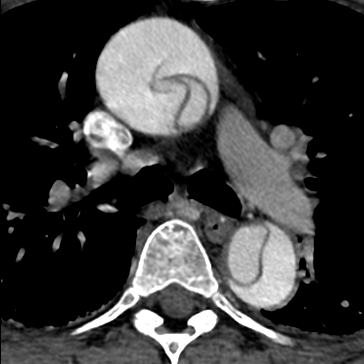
CT angiogram of the chest, axial slice.
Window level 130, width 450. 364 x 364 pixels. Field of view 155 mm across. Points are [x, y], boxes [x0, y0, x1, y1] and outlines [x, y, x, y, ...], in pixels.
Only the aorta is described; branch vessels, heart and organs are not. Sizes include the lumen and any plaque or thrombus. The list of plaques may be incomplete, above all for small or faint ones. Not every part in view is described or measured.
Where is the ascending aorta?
[96, 19, 217, 133].
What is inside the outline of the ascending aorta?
True lumen: [194, 108], on the left posterior side, near 220 HU. False lumen: [130, 64], nearly circumferential, about 250 HU.
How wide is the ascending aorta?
Measuring 51 by 48 mm.
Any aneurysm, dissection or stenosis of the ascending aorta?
Dissected and aneurysmal.
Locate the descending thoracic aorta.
[229, 225, 294, 306].
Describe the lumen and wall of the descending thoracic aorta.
True lumen: outline [243, 227, 262, 227, 266, 231, 258, 254, 258, 271, 249, 283, 234, 278, 229, 267, 230, 243], on the right anterior side. False lumen: outline [270, 225, 281, 230, 291, 243, 294, 278, 292, 288, 284, 299, 269, 306, 255, 306, 243, 300, 230, 287, 230, 283, 248, 287, 262, 276, 262, 252, 270, 237], on the left posterior side, about 270 HU.
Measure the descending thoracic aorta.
36 x 28 mm.
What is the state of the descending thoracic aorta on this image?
Dissected, with a true and a false lumen.
Stanford type A dissection, since it involves the ascending aorta.